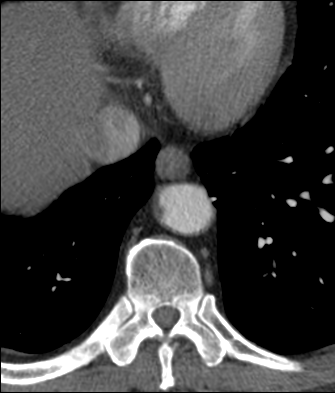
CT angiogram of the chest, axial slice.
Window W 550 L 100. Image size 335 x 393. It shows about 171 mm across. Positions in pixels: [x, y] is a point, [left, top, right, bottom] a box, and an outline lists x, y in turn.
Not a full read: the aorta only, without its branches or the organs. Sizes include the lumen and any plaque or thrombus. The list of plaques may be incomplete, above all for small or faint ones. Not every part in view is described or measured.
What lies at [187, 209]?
Lumen of the descending thoracic aorta.
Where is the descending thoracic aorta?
[153, 183, 214, 236].
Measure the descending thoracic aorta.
Short axis about 25 mm (oblique cut).
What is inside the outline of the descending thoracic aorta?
Lumen: outline [179, 185, 189, 185, 201, 189, 209, 201, 211, 211, 209, 219, 197, 231, 178, 231, 162, 220, 165, 208, 160, 203, 160, 195, 168, 187]. Non-calcified wall material: outline [163, 186, 165, 188, 159, 195, 159, 203, 163, 206, 164, 211, 163, 217, 160, 219, 156, 214, 153, 199], on the right side; [202, 231], on the left posterior side.
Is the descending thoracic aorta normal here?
Single lumen, without aneurysm or stenosis.